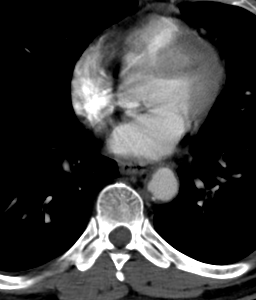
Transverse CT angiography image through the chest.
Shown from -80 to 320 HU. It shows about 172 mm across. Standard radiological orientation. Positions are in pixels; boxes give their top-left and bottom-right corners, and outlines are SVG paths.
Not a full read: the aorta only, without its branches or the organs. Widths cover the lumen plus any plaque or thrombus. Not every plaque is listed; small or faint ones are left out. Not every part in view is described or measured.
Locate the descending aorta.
x1=146 y1=166 x2=178 y2=202.
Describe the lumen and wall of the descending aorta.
Lumen: (x=163, y=185), about 170 HU. Non-calcified plaque or thrombus: (x=150, y=177), on the right anterior side; (x=176, y=174), on the left anterior side.
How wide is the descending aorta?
Measuring 26 by 22 mm.
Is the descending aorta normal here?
Single lumen, without aneurysm or stenosis.